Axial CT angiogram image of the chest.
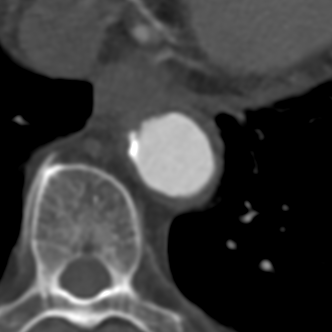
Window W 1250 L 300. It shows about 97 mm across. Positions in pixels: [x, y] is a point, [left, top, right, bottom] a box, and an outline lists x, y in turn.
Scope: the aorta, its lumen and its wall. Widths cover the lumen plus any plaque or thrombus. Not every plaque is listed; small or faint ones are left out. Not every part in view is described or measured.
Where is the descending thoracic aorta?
[121, 104, 219, 204].
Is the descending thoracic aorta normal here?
Not aneurysmal, dissected or narrowed.
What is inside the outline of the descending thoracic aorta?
Patent lumen: outline [168, 113, 189, 118, 210, 146, 212, 174, 191, 195, 168, 195, 152, 188, 134, 163, 135, 134, 140, 132, 142, 123]. Non-calcified wall material: [196, 116], on the left anterior side. Calcified plaque: [133, 150], along the right wall.
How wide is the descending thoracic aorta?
Diameter about 29 mm.